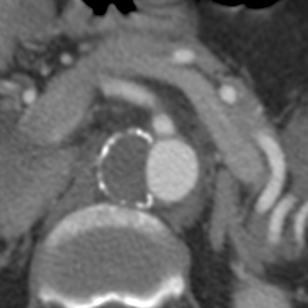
Axial CT angiogram image of the abdomen.
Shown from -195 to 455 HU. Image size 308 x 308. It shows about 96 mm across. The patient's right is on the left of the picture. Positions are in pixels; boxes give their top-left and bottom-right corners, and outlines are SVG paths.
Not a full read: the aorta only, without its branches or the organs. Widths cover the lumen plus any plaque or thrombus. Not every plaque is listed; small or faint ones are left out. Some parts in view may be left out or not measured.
FINDINGS
Abdominal aorta outline M126 125L161 127L196 154L198 175L194 186L181 199L126 204L95 181L100 145L113 129Z: dissection, measuring 33 by 25 mm. True lumen: outline M158 129H165L171 138H178L196 154L198 175L194 186L181 199H160L147 186V156L151 143L160 137Z, on the left side. Non-calcified plaque or thrombus: outline M122 134H142L150 145L144 169L147 187L144 196L135 197L130 204L123 202L122 193L113 197L106 190L98 167L108 152V145L120 140Z, on the right side.
Conclusion:
Dissection of the abdominal aorta.